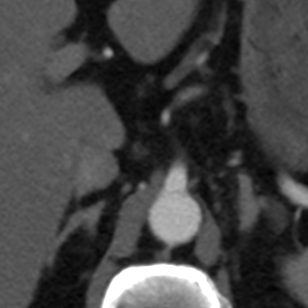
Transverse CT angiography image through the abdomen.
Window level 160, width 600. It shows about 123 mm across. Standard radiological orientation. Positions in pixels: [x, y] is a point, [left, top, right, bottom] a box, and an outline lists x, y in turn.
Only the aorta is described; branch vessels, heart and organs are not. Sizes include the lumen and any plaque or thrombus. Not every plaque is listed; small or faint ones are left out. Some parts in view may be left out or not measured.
Findings:
Abdominal aorta outline [170, 181, 179, 181, 182, 194, 197, 207, 196, 228, 182, 240, 163, 238, 151, 219, 151, 210]: normal, short axis about 18 mm (oblique cut).
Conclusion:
Normal aorta here.